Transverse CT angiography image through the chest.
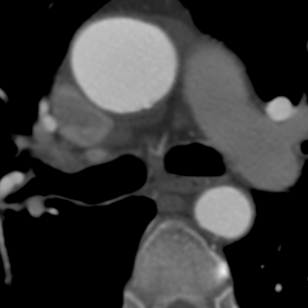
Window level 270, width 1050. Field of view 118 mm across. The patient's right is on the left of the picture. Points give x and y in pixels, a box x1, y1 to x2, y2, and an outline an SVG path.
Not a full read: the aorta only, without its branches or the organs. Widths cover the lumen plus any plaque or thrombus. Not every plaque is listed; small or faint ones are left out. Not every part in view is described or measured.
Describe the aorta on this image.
[{"segment": "ascending aorta", "location": "x1=71 y1=17 x2=177 y2=112", "finding": "borderline calibre; not dissected or narrowed", "size": "diameter about 39 mm"},
{"segment": "descending thoracic aorta", "location": "x1=196 y1=185 x2=252 y2=240", "finding": "not aneurysmal, dissected or narrowed", "size": "23 x 21 mm"}]